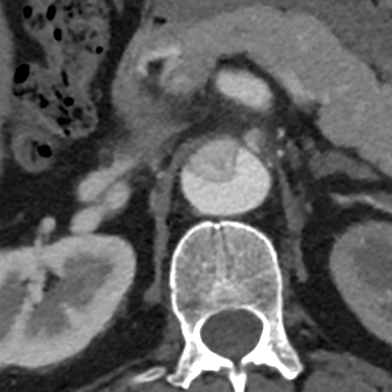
Axial CT angiography image of the abdomen.
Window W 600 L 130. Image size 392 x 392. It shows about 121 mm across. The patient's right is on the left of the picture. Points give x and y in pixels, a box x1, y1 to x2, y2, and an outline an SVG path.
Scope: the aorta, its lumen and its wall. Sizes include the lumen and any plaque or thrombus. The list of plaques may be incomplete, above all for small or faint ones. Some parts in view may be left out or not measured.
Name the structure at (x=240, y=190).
False lumen of the abdominal aorta.
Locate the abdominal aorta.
x1=183 y1=141 x2=270 y2=214.
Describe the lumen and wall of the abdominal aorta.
True lumen: (x=203, y=165), on the right anterior side, near 210 HU. False lumen: (x=240, y=190), along the left posterior wall, near 290 HU.
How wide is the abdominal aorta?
27 x 23 mm.
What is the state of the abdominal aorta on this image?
Dissected, with a true and a false lumen.